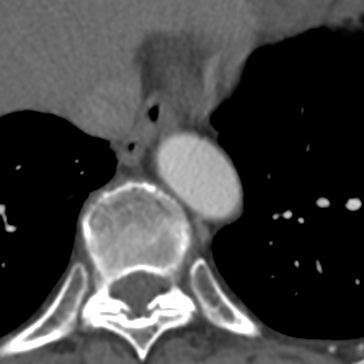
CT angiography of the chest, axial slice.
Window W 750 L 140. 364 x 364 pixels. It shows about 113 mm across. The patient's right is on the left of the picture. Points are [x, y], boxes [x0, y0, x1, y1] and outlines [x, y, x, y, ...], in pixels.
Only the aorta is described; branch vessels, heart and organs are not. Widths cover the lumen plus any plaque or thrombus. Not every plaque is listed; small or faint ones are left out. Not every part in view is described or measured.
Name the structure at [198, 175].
Lumen of the descending aorta.
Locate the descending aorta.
[160, 138, 234, 213].
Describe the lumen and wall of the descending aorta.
Lumen: about 290 HU.
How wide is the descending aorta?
Short axis about 17 mm (oblique cut).
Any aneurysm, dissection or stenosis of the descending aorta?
No aneurysm, dissection or stenosis.